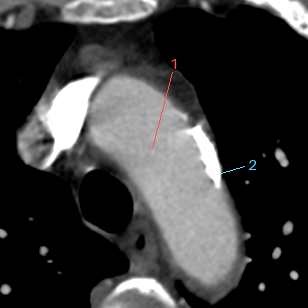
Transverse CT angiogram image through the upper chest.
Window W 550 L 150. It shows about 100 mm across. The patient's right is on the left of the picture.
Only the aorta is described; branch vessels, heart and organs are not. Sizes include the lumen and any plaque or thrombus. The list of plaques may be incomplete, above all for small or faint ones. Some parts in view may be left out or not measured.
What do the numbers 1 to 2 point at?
1. Contrast-filled lumen of the aortic arch.
2. Wall calcification in the aortic arch.
No aneurysm, dissection or stenosis here. Atherosclerosis, with calcified plaque.